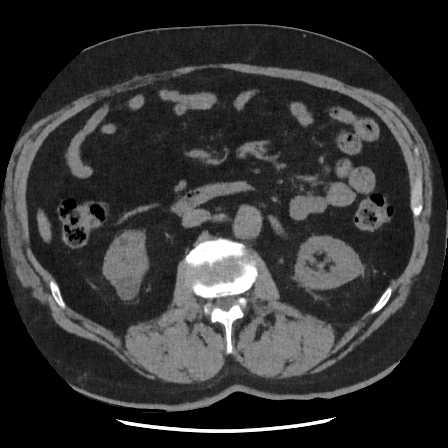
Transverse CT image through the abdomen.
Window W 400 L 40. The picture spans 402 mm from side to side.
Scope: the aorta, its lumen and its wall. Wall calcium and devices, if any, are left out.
In view: abdominal aorta.
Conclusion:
No intravenous contrast. Attenuation in the aorta is near 50 HU. No aortic aneurysm.